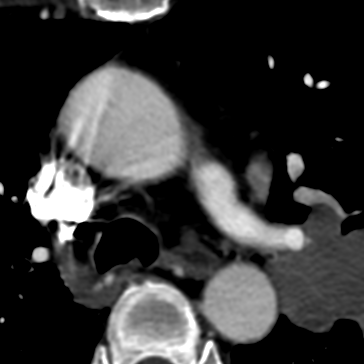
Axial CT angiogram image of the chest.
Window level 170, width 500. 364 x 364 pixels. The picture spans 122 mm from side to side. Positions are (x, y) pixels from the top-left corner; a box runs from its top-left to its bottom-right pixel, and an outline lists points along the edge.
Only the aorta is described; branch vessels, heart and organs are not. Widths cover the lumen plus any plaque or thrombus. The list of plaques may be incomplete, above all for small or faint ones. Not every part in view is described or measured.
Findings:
Ascending aorta outline (103, 69) (138, 75) (168, 99) (178, 123) (180, 154) (164, 172) (146, 178) (111, 174) (69, 144) (69, 109) (73, 93) (91, 75): single lumen, without aneurysm or stenosis, about 33 mm wide, cut at a slant.
Descending thoracic aorta outline (228, 269) (253, 269) (272, 292) (272, 320) (256, 336) (229, 336) (205, 312) (211, 284): single lumen, without aneurysm or stenosis, about 23 mm across.
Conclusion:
No aneurysm, dissection or stenosis here.